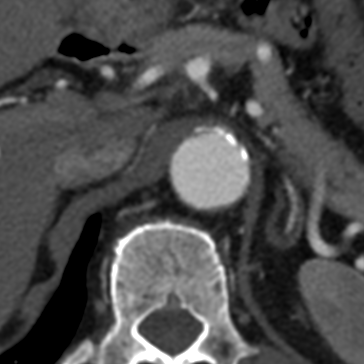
CT angiogram of the aorta, axial slice.
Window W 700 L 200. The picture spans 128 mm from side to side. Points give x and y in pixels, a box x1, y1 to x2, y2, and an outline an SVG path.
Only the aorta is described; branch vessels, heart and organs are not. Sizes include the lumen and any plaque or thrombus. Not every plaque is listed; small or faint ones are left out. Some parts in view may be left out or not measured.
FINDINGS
Aorta x1=169 y1=126 x2=250 y2=209: mild dilatation, 30 x 28 mm. Wall calcification: (x=229, y=137), along the left anterior wall; (x=244, y=155), on the left side.
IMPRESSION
Mild dilatation of the aorta. Aortic wall calcification.